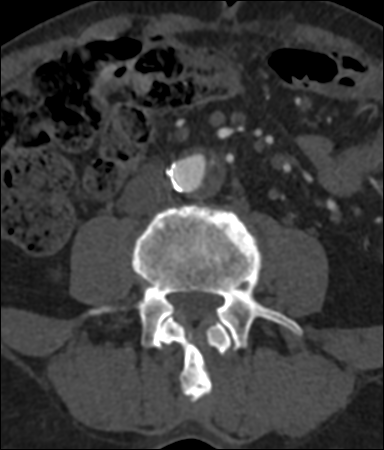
Transverse CT angiogram image through the abdomen.
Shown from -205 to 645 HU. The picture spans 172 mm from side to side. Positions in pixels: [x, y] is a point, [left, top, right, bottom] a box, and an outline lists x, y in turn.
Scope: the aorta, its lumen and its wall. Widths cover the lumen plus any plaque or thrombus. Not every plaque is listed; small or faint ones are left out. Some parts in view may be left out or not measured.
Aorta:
Abdominal aorta outline [190, 146, 210, 147, 219, 154, 224, 164, 222, 184, 206, 197, 191, 197, 178, 192, 167, 176, 167, 169, 177, 155]: narrowed lumen (stenosis), about 24 mm across. Contrast-filled lumen: outline [195, 155, 203, 156, 203, 174, 200, 183, 191, 191, 186, 191, 181, 183, 183, 176, 177, 173, 177, 167, 183, 159], taking 30% of the vessel's area. Non-calcified plaque or thrombus: [213, 175], on the left side. Calcified plaque: [177, 188], on the right side.
IMPRESSION
Stenosis of the abdominal aorta. Aortic wall calcification.